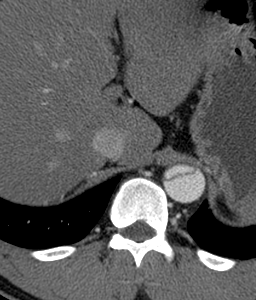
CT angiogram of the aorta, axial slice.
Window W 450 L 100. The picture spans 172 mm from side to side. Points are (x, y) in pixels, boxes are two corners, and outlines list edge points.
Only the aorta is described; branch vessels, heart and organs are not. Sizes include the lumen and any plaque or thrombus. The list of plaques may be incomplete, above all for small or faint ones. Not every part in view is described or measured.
FINDINGS
Aorta outline (173, 166) (192, 167) (202, 174) (204, 186) (197, 198) (190, 201) (180, 201) (175, 200) (167, 193) (164, 181) (166, 172): dissection, measuring 28 by 24 mm. True lumen: outline (173, 166) (188, 167) (166, 177) (166, 172), on the right anterior side. False lumen: (188, 188), about 190 HU.
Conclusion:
Dissection of the aorta.